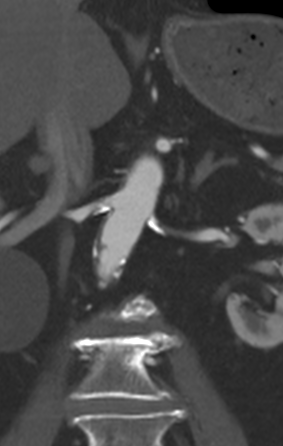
Coronal CT angiogram reformat of the abdominal aorta.
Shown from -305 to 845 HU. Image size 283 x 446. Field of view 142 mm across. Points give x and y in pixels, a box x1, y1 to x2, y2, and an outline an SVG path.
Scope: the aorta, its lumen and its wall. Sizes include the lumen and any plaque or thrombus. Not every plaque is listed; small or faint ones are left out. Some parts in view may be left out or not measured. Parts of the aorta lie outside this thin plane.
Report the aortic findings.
[{"segment": "abdominal aorta", "location": "outline M142 161H152L159 170L160 180L150 210L155 219L140 226L123 256V264L117 268L119 272H105L98 269L101 258L93 256L94 250L106 249L105 243L99 242L111 214L105 206V198L120 193Z", "finding": "no aneurysm, dissection or stenosis", "size": "greatest width here about 19 mm", "wall calcification": "(x=106, y=208); (x=122, y=261); (x=151, y=222)"}]